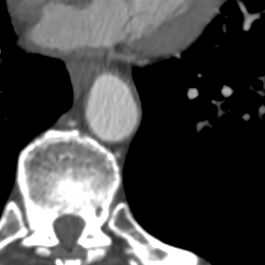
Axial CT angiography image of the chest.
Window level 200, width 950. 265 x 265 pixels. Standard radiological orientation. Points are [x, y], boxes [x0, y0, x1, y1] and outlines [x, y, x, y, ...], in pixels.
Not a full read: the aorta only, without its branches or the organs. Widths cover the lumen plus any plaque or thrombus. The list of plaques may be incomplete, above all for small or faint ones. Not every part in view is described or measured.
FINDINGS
Descending aorta [86, 75, 136, 138]: single lumen, without aneurysm or stenosis.
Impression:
No aneurysm, dissection or stenosis here.